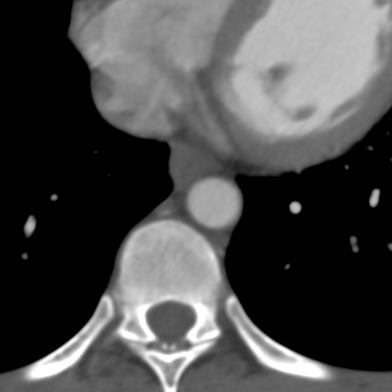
Axial CT angiogram image of the chest.
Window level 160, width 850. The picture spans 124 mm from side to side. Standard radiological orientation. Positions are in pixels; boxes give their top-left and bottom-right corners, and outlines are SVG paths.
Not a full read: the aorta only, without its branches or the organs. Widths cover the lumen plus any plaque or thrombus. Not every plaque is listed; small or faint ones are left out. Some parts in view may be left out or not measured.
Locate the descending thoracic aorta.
Outline M209 178L223 180L237 191V213L224 226H206L189 209L191 189Z.
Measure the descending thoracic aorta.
Diameter about 16 mm.
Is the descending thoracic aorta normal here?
Unremarkable.
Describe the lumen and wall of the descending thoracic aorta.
Lumen: about 290 HU.